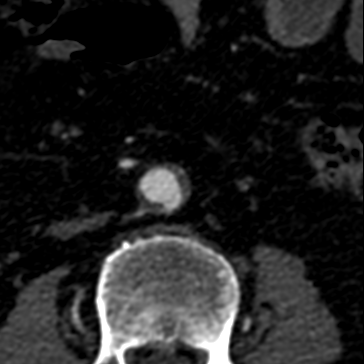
Axial CT angiography image of the abdomen.
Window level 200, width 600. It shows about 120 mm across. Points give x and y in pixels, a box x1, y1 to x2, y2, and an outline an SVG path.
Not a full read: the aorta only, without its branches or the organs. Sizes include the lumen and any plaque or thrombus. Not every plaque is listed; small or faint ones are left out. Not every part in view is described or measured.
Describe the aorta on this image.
[{"segment": "abdominal aorta", "location": "outline M156 167L179 169L187 181L185 203L173 213H156L142 198V179Z", "finding": "not aneurysmal, dissected or narrowed", "size": "measuring 16 by 15 mm", "patent lumen": "outline M159 170L171 173L177 183L179 200L174 207L169 206V201H153L142 188V179Z", "non-calcified wall material": "(x=158, y=207), along the right posterior wall; outline M175 172L181 173L187 181L185 201L180 200Z, along the left wall"}]